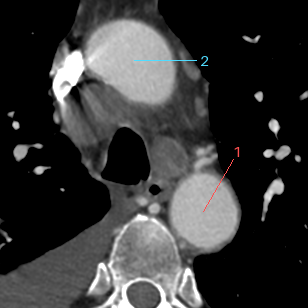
Transverse CT angiography image through the chest.
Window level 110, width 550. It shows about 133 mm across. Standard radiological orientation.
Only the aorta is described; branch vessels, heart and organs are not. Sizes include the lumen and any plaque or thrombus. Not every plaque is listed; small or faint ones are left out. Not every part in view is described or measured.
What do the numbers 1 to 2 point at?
1. Patent lumen of the descending thoracic aorta.
2. Patent lumen of the ascending aorta.
No aneurysm, dissection or stenosis here. Atherosclerosis, with non-calcified plaque or thrombus.